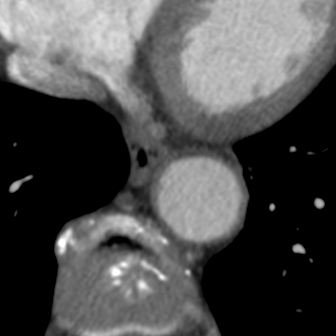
CT angiogram of the chest, axial slice.
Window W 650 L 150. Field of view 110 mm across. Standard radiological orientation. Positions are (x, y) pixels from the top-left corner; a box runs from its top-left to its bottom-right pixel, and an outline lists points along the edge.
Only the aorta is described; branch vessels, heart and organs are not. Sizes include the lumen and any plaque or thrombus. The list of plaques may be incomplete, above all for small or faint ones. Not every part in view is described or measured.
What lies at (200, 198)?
Contrast-filled lumen of the descending thoracic aorta.
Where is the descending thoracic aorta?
(152, 149)-(243, 240).
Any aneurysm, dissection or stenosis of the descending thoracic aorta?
Single lumen, without aneurysm or stenosis.
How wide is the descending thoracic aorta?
Diameter about 30 mm.
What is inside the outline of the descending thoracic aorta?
Contrast-filled lumen: (200, 198), near 250 HU. Non-calcified wall material: (195, 154), on the anterior side.